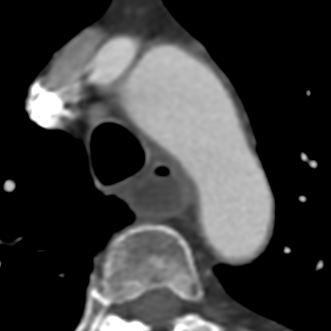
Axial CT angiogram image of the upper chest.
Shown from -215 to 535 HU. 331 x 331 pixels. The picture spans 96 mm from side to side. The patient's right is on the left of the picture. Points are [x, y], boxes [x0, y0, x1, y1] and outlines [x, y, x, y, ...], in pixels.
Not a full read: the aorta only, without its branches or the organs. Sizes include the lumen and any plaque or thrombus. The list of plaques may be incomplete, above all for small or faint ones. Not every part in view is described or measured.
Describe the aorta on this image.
Aortic arch outline [159, 46, 185, 50, 215, 74, 231, 99, 247, 147, 263, 172, 270, 193, 270, 224, 259, 249, 246, 259, 226, 259, 214, 249, 202, 230, 195, 181, 171, 153, 129, 116, 116, 84, 95, 84, 87, 76, 87, 67, 98, 59, 122, 53, 143, 55]: single lumen, without aneurysm or stenosis, seen along its length, about 26 mm in width.